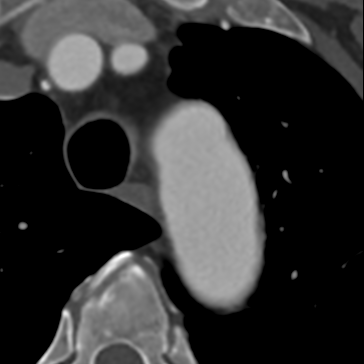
Transverse CT angiogram image through the upper chest.
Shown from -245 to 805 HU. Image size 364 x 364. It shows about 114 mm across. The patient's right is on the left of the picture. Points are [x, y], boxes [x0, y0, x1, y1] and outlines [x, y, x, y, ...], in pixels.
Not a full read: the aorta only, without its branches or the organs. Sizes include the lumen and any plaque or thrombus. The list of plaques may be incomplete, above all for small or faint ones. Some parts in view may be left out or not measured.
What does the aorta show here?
Aortic arch [152, 103, 258, 303]: not aneurysmal, dissected or narrowed, cut lengthwise, about 29 mm wide.